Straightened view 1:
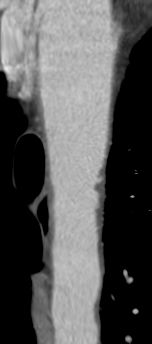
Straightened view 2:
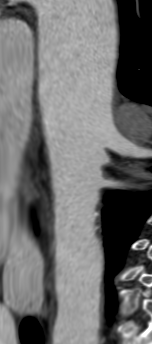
CT angiography: the aorta straightened along its center line, two perpendicular views.
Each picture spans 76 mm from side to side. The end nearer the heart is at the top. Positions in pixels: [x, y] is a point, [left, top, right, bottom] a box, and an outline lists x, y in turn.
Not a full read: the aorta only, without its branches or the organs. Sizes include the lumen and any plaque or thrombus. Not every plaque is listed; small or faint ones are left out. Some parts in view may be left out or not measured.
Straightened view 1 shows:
Aorta from the ascending part to the descending thoracic part: outline [43, 0, 108, 0, 117, 32, 101, 166, 105, 286, 97, 291, 103, 326, 97, 328, 96, 343, 55, 343, 53, 289, 48, 288, 47, 277, 47, 263, 53, 258, 54, 188, 35, 68]
- finding: borderline calibre in the ascending part; not dissected or narrowed
- size: greatest width here about 38 mm
- non-calcified plaque or thrombus: outline [97, 297, 100, 298, 100, 314, 103, 323, 100, 327, 94, 320, 93, 310]; outline [100, 169, 104, 172, 102, 204, 104, 211, 101, 219, 102, 231, 98, 233, 95, 208, 99, 206, 99, 194, 94, 188, 101, 180]; outline [99, 235, 104, 241, 102, 246, 105, 250, 101, 256, 105, 262, 104, 287, 100, 286, 101, 271, 97, 251]
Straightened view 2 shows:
Aorta from the ascending part to the descending thoracic part: outline [25, 0, 111, 0, 113, 5, 116, 44, 110, 104, 116, 137, 104, 151, 108, 161, 99, 168, 108, 181, 97, 191, 97, 232, 103, 249, 97, 343, 53, 343, 50, 288, 56, 281, 46, 267, 50, 234, 56, 233, 55, 203, 38, 91, 38, 13]
- finding: slightly wide in the ascending part (borderline), with no dissection or stenosis
- size: greatest width here about 38 mm
- non-calcified plaque or thrombus: [51, 252]; [54, 313]
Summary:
Borderline calibre of the ascending aorta. Atherosclerosis, with non-calcified plaque or thrombus.